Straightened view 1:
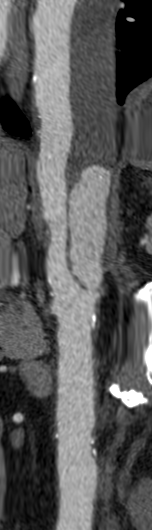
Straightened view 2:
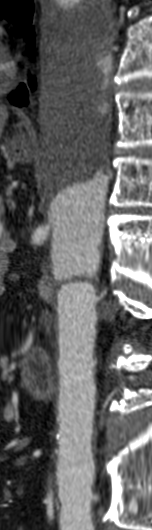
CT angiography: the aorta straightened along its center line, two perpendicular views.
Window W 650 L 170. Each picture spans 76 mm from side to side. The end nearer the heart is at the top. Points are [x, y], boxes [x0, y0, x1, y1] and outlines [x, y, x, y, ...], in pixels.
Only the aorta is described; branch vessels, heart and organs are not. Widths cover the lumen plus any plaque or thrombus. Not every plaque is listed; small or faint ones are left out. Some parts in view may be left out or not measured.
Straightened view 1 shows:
Aorta from the descending thoracic part to the abdominal part [30, 0, 118, 299]: dissected, with a true and a false lumen, greatest width here about 40 mm. True lumen: outline [37, 0, 77, 0, 69, 28, 68, 98, 73, 129, 64, 167, 69, 217, 65, 251, 67, 268, 90, 295, 87, 298, 51, 295, 46, 266, 51, 232, 43, 217, 36, 172, 42, 124, 35, 106, 36, 55, 30, 28]. False lumen: outline [93, 165, 108, 171, 110, 181, 104, 197, 105, 229, 102, 251, 99, 254, 101, 277, 96, 289, 99, 294, 96, 297, 87, 291, 85, 284, 72, 272, 73, 262, 70, 258, 72, 229, 69, 225, 72, 217, 69, 215, 68, 202, 76, 183, 82, 180, 82, 172], near 240 HU. Non-calcified plaque or thrombus: [38, 122]; [92, 79].
Abdominal aorta [50, 297, 98, 529]: single lumen, without aneurysm or stenosis, up to about 19 mm wide on this picture.
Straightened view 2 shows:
Aorta from the descending thoracic part to the abdominal part [34, 0, 115, 299]: dissected, though this cut is not the best view of it, greatest width here about 35 mm. True lumen: [41, 233]; [79, 290]. False lumen: [78, 219]; [107, 64]. Non-calcified plaque or thrombus: [74, 102].
Abdominal aorta [55, 297, 97, 529]: single lumen, without aneurysm or stenosis, up to about 19 mm wide on this picture.
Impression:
Dissection of the descending aorta and abdominal aorta.